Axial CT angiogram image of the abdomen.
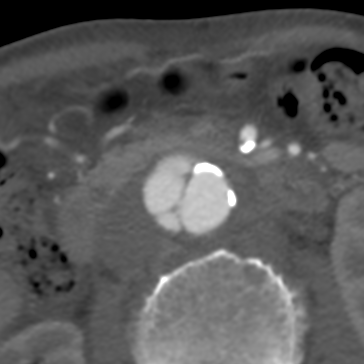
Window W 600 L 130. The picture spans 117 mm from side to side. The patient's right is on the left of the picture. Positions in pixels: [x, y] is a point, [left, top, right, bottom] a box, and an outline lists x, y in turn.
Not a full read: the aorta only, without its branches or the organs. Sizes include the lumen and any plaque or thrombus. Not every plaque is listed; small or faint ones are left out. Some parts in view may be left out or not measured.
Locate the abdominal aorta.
Outline [167, 157, 206, 159, 224, 174, 226, 183, 237, 194, 237, 201, 218, 225, 204, 232, 169, 230, 145, 206, 145, 183].
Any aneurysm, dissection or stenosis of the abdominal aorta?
Dissection.
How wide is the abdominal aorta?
29 x 24 mm.
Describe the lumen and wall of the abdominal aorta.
True lumen: outline [198, 174, 213, 174, 215, 178, 224, 179, 230, 208, 226, 217, 210, 230, 190, 232, 179, 223, 179, 193, 183, 184], on the left posterior side. False lumen: [162, 190], on the right side, near 280 HU. Wall calcification: [205, 166], on the left anterior side; [232, 199], on the left side.